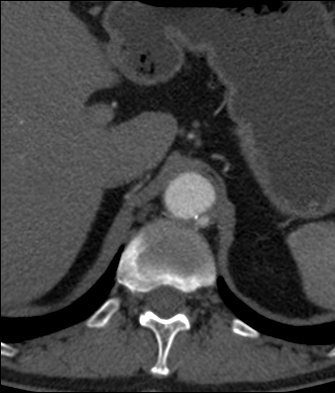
Axial CT angiogram image of the aorta.
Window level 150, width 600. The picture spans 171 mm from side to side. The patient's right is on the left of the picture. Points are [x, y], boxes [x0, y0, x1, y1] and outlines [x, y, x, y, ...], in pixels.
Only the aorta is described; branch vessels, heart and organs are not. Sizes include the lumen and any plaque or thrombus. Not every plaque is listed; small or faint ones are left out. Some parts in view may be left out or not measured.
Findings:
Aorta [165, 173, 219, 226]: dissection, with two lumens, 29 x 25 mm. True lumen: outline [183, 173, 198, 174, 210, 184, 214, 191, 214, 201, 209, 207, 200, 213, 195, 210, 192, 216, 185, 219, 182, 216, 175, 216, 165, 201, 169, 185], about 240 HU. False lumen: [203, 220], on the left posterior side, near 190 HU. Non-calcified plaque or thrombus: outline [181, 217, 185, 220, 192, 217, 198, 225, 193, 226, 182, 222], on the posterior side; outline [216, 197, 219, 199, 219, 205, 215, 215, 210, 220, 207, 216, 201, 216, 200, 214, 211, 206], on the left posterior side. Calcified plaque: [196, 216], along the posterior wall.
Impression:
Dissection of the aorta. Calcified plaque.